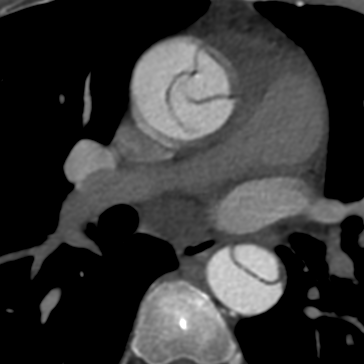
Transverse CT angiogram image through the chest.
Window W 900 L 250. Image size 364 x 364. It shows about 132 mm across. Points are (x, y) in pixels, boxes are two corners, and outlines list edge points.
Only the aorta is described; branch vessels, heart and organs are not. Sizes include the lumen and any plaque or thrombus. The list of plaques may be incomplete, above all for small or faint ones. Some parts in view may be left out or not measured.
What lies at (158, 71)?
Patent lumen of the ascending aorta.
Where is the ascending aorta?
(133, 39)-(238, 139).
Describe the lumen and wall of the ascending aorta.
Patent lumen: outline (175, 39) (193, 42) (198, 50) (221, 67) (220, 72) (226, 80) (224, 93) (200, 98) (185, 96) (188, 105) (203, 105) (207, 100) (216, 99) (229, 102) (226, 120) (212, 132) (193, 138) (181, 132) (159, 132) (146, 124) (136, 112) (133, 77) (138, 63) (159, 44); (177, 136), on the posterior side.
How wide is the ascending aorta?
Diameter about 38 mm.
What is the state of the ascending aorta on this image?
Dissection.
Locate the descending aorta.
(206, 245)-(284, 314).
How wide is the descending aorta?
Measuring 29 by 25 mm.
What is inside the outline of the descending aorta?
True lumen: outline (238, 245) (255, 245) (267, 250) (277, 262) (277, 278) (273, 281) (259, 279) (234, 250), on the left anterior side. False lumen: outline (222, 250) (235, 254) (237, 259) (233, 262) (236, 265) (242, 262) (247, 267) (246, 271) (252, 271) (259, 282) (267, 285) (276, 283) (281, 287) (279, 297) (266, 310) (256, 314) (235, 312) (212, 291) (206, 280) (206, 266) (210, 258), on the right posterior side, about 490 HU. Non-calcified plaque or thrombus: (281, 276), on the left side, near 50 HU.
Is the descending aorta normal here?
Dissected, with a true and a false lumen.
Stanford type A dissection, since it involves the ascending aorta.